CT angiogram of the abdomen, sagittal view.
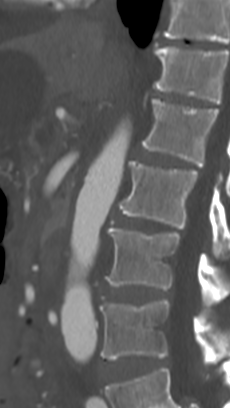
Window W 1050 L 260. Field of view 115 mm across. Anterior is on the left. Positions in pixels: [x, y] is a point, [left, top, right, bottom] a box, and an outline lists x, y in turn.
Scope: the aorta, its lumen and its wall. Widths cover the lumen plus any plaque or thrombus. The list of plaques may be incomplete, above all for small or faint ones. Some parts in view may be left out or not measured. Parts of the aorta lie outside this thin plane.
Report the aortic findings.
[{"segment": "abdominal aorta", "location": "outline [120, 127, 128, 127, 128, 140, 117, 190, 103, 223, 99, 227, 92, 261, 84, 271, 74, 271, 75, 268, 80, 267, 74, 258, 72, 246, 77, 200, 90, 167, 105, 150, 105, 146]", "finding": "not aneurysmal, dissected or narrowed", "size": "greatest width here about 16 mm"},
{"segment": "abdominal aorta", "location": "[61, 283, 99, 359]", "finding": "not aneurysmal, dissected or narrowed", "size": "up to about 17 mm wide on this picture"}]